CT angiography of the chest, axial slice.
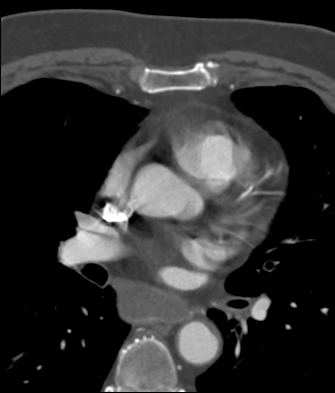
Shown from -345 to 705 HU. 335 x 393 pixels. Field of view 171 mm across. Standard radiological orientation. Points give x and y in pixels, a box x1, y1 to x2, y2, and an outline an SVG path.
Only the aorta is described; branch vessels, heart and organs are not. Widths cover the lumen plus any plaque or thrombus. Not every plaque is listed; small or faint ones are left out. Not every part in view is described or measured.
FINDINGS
Ascending aorta x1=132 y1=166 x2=201 y2=215: single lumen, without aneurysm or stenosis, short axis about 24 mm (oblique cut). Contrast-filled lumen: about 400 HU.
Descending thoracic aorta x1=179 y1=322 x2=222 y2=362: no aneurysm, dissection or stenosis, about 22 mm across. Contrast-filled lumen: about 410 HU. Non-calcified wall material: outline M204 322H210L219 330L222 338L220 346L217 345L216 338L203 324Z, on the left anterior side.
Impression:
No aneurysm, dissection or stenosis here. Atherosclerosis, with non-calcified plaque or thrombus.